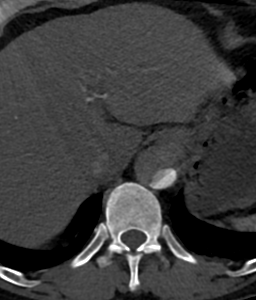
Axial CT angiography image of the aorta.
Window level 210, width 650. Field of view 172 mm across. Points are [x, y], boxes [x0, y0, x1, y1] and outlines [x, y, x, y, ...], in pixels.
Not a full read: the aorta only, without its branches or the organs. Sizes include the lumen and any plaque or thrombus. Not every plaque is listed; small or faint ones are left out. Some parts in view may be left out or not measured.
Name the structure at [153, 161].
False lumen of the aorta.
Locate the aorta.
[135, 145, 178, 188].
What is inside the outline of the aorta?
True lumen: outline [167, 169, 175, 171, 175, 178, 172, 182, 164, 187, 152, 187, 150, 185, 159, 180, 160, 177, 164, 175, 162, 173], along the left posterior wall, near 330 HU. False lumen: [153, 161], near 70 HU.
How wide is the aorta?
Diameter about 29 mm.
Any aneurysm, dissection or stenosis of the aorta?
Dissection, with two lumens.